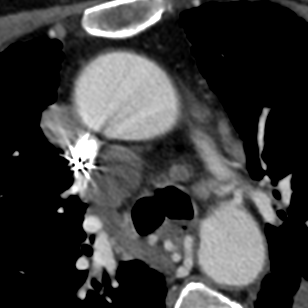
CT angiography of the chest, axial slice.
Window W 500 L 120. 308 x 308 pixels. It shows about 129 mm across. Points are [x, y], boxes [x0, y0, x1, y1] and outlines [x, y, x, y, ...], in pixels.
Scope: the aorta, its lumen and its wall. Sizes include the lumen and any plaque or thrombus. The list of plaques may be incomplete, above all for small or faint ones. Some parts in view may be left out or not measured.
FINDINGS
Ascending aorta outline [113, 52, 125, 52, 148, 60, 166, 77, 174, 93, 175, 114, 174, 120, 163, 131, 141, 138, 121, 138, 89, 128, 82, 121, 77, 112, 77, 82, 92, 62]: slightly wide (borderline), with no dissection or stenosis, about 39 mm across.
Descending aorta outline [228, 203, 235, 203, 254, 222, 263, 247, 260, 269, 247, 283, 201, 280, 194, 270, 196, 228, 214, 204]: not aneurysmal, dissected or narrowed, short axis about 29 mm (oblique cut). Non-calcified plaque or thrombus: outline [197, 229, 201, 238, 198, 262, 210, 276, 209, 280, 201, 280, 194, 270, 194, 232], along the right posterior wall; [216, 207], on the anterior side.
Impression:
Borderline calibre of the ascending aorta. Atherosclerosis, with non-calcified plaque or thrombus.